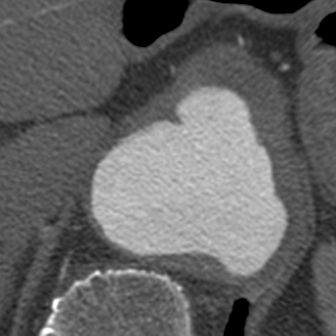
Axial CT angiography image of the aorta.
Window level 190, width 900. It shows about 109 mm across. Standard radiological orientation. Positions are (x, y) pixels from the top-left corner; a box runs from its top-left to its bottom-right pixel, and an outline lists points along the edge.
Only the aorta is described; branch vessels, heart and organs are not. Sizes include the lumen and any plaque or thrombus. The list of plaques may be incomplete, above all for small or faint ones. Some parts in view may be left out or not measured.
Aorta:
Aorta outline (180, 89) (221, 89) (242, 97) (271, 120) (290, 151) (294, 164) (294, 207) (288, 226) (276, 248) (249, 273) (188, 277) (170, 271) (146, 255) (112, 240) (93, 215) (95, 173) (114, 150) (124, 127) (147, 104): aneurysmal dilatation, diameter about 64 mm. Non-calcified wall material: outline (180, 89) (191, 90) (177, 106) (180, 125) (168, 121) (154, 123) (148, 131) (133, 133) (122, 144) (117, 143) (124, 127) (139, 110) (158, 97), on the right anterior side; outline (194, 251) (219, 258) (230, 273) (222, 277) (188, 277) (157, 265) (151, 259) (152, 254), on the posterior side; outline (247, 103) (271, 120) (290, 151) (294, 164) (294, 207) (290, 215) (285, 214) (274, 194) (270, 161) (264, 147) (256, 141), on the left side.
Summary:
Aneurysm of the aorta. Non-calcified plaque or thrombus.